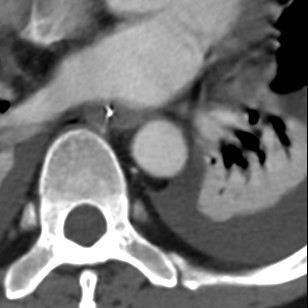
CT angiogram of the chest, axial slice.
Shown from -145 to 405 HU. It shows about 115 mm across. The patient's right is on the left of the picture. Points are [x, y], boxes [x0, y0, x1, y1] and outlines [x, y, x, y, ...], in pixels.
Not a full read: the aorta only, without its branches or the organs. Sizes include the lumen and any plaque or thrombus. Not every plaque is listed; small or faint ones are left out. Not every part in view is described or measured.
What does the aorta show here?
Descending thoracic aorta: [134, 121, 185, 174]
- finding: normal
- size: 21 x 19 mm